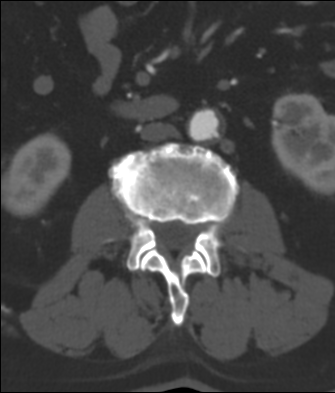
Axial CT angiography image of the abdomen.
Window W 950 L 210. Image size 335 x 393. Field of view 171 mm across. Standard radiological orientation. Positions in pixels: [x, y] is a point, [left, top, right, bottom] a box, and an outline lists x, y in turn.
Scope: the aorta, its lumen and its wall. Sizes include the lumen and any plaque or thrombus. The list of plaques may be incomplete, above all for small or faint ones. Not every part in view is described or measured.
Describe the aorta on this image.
Abdominal aorta [189, 109, 223, 143]: single lumen, without aneurysm or stenosis, measuring 19 by 18 mm. Patent lumen: outline [202, 110, 211, 110, 214, 113, 218, 121, 215, 129, 217, 137, 196, 140, 190, 135, 190, 122, 195, 113]. Non-calcified plaque or thrombus: [210, 141], on the posterior side; outline [216, 112, 223, 119, 222, 135, 219, 135, 216, 130, 219, 124, 215, 116], along the left wall.